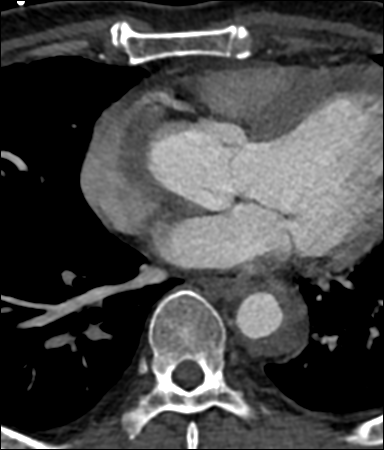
Axial CT angiogram image of the chest.
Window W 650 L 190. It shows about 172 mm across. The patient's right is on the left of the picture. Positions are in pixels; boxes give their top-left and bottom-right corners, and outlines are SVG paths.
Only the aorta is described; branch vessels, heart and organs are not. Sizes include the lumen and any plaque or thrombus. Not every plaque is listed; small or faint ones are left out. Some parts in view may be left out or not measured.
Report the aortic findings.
[{"segment": "descending aorta", "location": "outline M264 282H279L293 288L302 297L305 306V339L299 347L288 353L255 350L240 336V327L237 323L240 306L252 291Z", "finding": "non-enhancing wall thickening beside a narrowed lumen", "size": "33 x 31 mm", "contrast-filled lumen": "outline M256 293L270 294L277 302L282 317L279 325L267 335L252 338L242 331L237 323V315L242 303Z, on the right side, 40% of the cross-section", "wall thickening": "(x=289, y=335), on the left posterior side, near 50 HU"}]